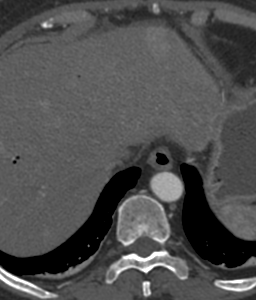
Transverse CT angiogram image through the chest.
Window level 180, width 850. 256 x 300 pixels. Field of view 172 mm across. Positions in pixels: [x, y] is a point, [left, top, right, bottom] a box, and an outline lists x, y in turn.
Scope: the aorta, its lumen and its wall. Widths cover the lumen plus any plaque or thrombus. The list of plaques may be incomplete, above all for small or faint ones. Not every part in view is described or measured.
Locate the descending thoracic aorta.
[153, 173, 181, 199].
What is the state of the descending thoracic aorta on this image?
Not aneurysmal, dissected or narrowed.
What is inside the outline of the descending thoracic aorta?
Contrast-filled lumen: near 310 HU.
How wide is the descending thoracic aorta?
21 x 17 mm.